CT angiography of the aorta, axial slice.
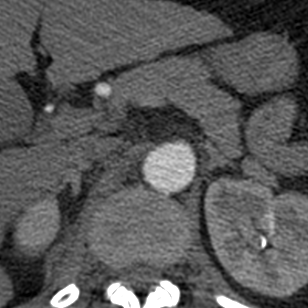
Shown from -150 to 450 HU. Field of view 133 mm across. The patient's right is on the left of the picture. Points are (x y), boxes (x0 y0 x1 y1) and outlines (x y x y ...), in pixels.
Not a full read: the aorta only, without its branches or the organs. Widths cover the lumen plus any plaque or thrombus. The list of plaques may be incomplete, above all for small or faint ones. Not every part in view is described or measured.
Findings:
Aorta (145 144 194 191): no aneurysm, dissection or stenosis, measuring 23 by 20 mm.
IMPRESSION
No aneurysm, dissection or stenosis here.